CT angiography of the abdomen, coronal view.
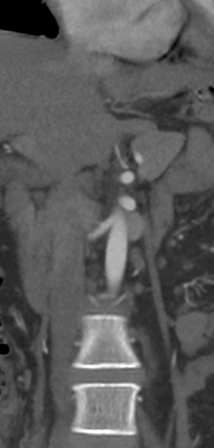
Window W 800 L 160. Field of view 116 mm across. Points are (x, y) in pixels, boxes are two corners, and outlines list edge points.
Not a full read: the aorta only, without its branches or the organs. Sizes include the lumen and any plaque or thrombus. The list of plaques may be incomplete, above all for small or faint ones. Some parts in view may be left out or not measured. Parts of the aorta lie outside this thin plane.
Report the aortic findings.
Abdominal aorta (106, 217)-(125, 283): unremarkable, greatest width here about 10 mm.